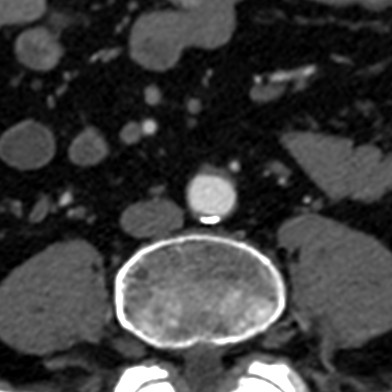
Axial CT angiogram image of the abdomen.
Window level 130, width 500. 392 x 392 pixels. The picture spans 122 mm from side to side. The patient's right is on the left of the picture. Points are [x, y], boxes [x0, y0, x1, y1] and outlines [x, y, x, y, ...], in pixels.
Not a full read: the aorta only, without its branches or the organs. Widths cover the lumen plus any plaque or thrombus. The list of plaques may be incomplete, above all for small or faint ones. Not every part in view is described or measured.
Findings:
Abdominal aorta [210, 207]: no dissection or stenosis seen.
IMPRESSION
No dissection or stenosis here. Atherosclerosis, with calcified plaque.